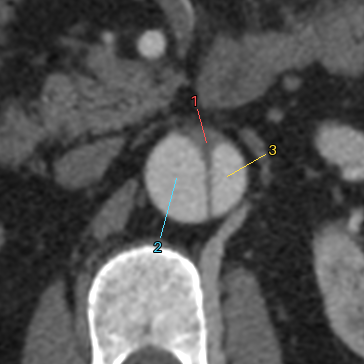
CT angiography of the abdomen, axial slice.
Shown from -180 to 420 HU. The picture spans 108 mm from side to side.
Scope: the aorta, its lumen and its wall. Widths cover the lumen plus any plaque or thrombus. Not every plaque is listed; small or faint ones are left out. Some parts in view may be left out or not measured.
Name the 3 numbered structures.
1. Non-calcified plaque or thrombus in the abdominal aorta.
2. False lumen of the abdominal aorta.
3. True lumen of the abdominal aorta.
Dissection of the abdominal aorta.